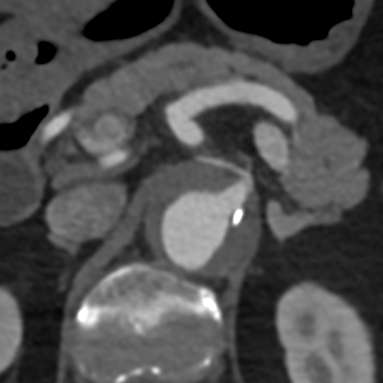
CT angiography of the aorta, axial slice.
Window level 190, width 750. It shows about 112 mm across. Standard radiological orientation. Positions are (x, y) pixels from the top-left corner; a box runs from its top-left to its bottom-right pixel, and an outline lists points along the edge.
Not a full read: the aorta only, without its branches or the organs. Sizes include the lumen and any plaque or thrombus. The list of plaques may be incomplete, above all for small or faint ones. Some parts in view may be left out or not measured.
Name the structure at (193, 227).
Lumen of the aorta.
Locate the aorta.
Outline (200, 163) (217, 163) (244, 179) (254, 203) (251, 247) (233, 267) (219, 274) (188, 272) (161, 256) (147, 235) (147, 193) (170, 170).
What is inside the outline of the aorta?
Lumen: outline (245, 180) (249, 186) (242, 203) (228, 210) (224, 237) (210, 258) (198, 267) (175, 263) (163, 242) (165, 211) (181, 195) (216, 195), 45% of the cross-section, about 310 HU. Wall thickening: outline (200, 163) (217, 163) (233, 172) (238, 181) (216, 194) (181, 194) (164, 211) (162, 242) (167, 254) (161, 256) (147, 235) (147, 193) (170, 170), on the right anterior side; outline (247, 193) (254, 203) (251, 247) (226, 272) (195, 274) (194, 268) (203, 266) (225, 232) (236, 226), along the left posterior wall. Wall calcification: (237, 216), along the left wall.
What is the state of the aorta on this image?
Non-enhancing wall thickening beside the lumen.
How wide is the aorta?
About 32 mm across.